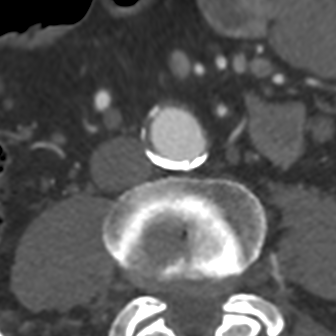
Axial CT angiography image of the abdomen.
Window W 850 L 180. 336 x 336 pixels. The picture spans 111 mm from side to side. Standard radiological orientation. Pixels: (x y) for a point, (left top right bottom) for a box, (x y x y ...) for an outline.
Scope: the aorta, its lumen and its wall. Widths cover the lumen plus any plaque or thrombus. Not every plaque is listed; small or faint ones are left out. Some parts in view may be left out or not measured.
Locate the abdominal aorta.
Outline (156 109 181 109 195 119 206 142 206 156 199 163 187 169 173 169 158 165 148 157 144 121).
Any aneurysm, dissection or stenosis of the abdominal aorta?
No aneurysm, dissection or stenosis.
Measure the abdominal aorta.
Measuring 23 by 19 mm.
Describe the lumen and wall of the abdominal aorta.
Patent lumen: outline (156 109 181 109 189 113 200 126 205 141 202 149 191 157 157 153 150 138). Calcified plaque: (198 161), on the left posterior side.